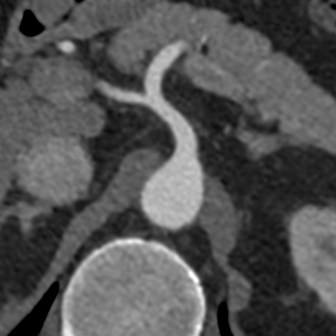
CT angiography of the aorta, axial slice.
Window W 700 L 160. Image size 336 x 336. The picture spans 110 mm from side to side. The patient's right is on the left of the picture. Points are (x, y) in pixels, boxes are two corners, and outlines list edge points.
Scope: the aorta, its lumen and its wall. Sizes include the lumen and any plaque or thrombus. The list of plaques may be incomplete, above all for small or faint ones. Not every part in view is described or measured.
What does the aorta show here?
Aorta outline (176, 153) (191, 153) (196, 158) (202, 174) (202, 198) (196, 213) (187, 222) (164, 226) (154, 222) (143, 209) (141, 193) (152, 176): no aneurysm, dissection or stenosis, about 18 mm wide, cut at a slant.